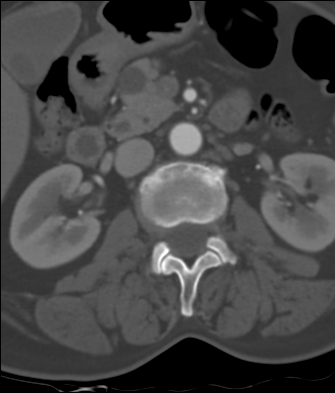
Transverse CT angiogram image through the abdomen.
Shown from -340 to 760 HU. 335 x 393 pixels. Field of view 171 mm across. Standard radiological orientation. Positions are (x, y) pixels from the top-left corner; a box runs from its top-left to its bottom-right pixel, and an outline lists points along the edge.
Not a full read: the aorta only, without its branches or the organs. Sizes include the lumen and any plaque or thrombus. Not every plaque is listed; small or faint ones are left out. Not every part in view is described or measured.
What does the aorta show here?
Abdominal aorta outline (180, 123) (190, 123) (196, 126) (201, 134) (201, 144) (191, 154) (179, 154) (170, 143) (170, 131): not aneurysmal, dissected or narrowed, measuring 17 by 16 mm.